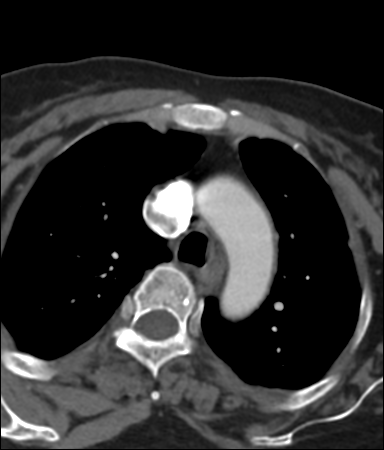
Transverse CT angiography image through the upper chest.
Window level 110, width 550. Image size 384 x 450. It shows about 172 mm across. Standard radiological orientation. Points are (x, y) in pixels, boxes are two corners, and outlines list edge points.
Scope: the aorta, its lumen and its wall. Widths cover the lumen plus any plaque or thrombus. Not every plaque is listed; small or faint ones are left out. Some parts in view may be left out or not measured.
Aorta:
Aortic arch outline (217, 179) (227, 179) (239, 185) (261, 208) (270, 232) (272, 260) (266, 287) (261, 298) (240, 314) (230, 314) (224, 310) (224, 292) (231, 270) (230, 256) (225, 243) (192, 203) (192, 197) (203, 186): no aneurysm, dissection or stenosis, cut lengthwise, about 22 mm wide.
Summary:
No aneurysm, dissection or stenosis here.